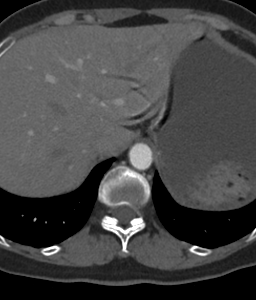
Transverse CT angiography image through the aorta.
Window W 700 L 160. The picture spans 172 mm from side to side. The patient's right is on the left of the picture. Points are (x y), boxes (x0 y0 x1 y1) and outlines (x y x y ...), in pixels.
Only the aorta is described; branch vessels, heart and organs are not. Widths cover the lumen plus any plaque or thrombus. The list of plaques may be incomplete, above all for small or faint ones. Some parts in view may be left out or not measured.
Aorta:
Aorta (130 143 151 169): normal, 18 x 15 mm.
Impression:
Normal aorta here.